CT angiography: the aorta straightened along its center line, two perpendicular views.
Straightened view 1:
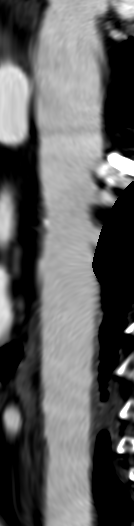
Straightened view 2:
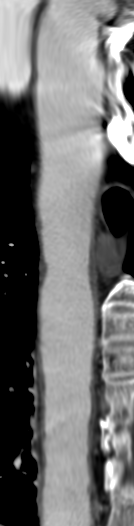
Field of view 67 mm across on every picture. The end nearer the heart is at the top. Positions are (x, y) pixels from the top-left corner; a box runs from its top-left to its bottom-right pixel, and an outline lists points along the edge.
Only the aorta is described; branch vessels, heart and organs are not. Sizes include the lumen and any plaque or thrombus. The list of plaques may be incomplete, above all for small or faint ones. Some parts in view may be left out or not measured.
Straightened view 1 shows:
Aorta from the ascending part to the descending thoracic part (36, 0)-(107, 525): single lumen, without aneurysm or stenosis, up to about 30 mm wide on this picture.
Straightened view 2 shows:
Aorta from the ascending part to the descending thoracic part (37, 0)-(105, 525): no aneurysm, dissection or stenosis, greatest width here about 32 mm.
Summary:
No aneurysm, dissection or stenosis here.